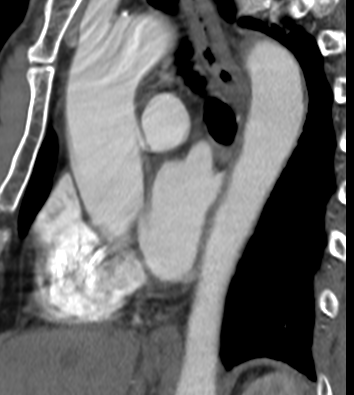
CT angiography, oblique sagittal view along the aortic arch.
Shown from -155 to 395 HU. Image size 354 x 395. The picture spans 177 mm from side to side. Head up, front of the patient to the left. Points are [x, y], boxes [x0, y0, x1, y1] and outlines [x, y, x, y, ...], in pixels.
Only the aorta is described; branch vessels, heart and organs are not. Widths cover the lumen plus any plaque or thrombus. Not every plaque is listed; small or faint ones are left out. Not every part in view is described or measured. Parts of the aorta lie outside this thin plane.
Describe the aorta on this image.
Aorta from the ascending part to the arch: [66, 15, 169, 204]
- finding: wider than usual in the arch
- size: greatest width here about 35 mm
Aorta from the descending thoracic part to the diaphragm: outline [264, 41, 285, 50, 296, 65, 302, 103, 298, 129, 255, 211, 247, 231, 251, 236, 243, 243, 246, 249, 236, 250, 245, 259, 231, 261, 222, 286, 214, 337, 214, 394, 177, 394, 205, 246, 244, 151, 253, 100, 248, 56]
- finding: no aneurysm, dissection or stenosis
- size: greatest width here about 25 mm
- non-calcified wall material: [240, 257]; [245, 240]